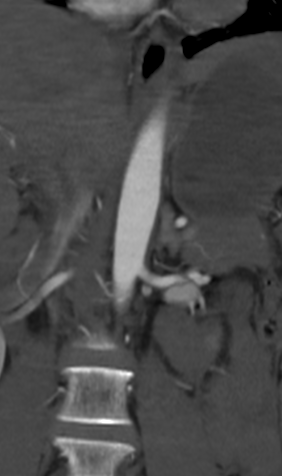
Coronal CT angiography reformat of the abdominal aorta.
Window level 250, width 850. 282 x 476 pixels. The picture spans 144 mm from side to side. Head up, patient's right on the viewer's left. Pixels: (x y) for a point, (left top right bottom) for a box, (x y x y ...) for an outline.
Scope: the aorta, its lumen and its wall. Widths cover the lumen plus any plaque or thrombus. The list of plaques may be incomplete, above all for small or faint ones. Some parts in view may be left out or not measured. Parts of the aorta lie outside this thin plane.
Aorta:
Aorta from the diaphragm to the abdominal part outline (150 120 160 120 163 123 159 199 143 255 145 273 132 280 128 295 123 300 117 300 114 257 120 199 132 154 141 132): normal, greatest width here about 19 mm.
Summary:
Normal aorta here.